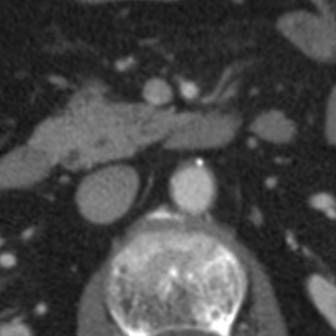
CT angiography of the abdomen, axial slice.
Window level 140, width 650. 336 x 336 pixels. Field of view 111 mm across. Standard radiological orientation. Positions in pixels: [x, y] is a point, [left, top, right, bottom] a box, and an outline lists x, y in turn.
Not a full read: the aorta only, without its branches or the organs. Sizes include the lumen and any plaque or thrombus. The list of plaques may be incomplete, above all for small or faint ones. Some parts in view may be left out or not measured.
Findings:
Abdominal aorta outline [192, 164, 201, 164, 211, 182, 209, 199, 201, 209, 181, 207, 175, 199, 175, 178]: not aneurysmal, dissected or narrowed, short axis about 12 mm (oblique cut). Lumen: near 260 HU.
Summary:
No aneurysm, dissection or stenosis here.